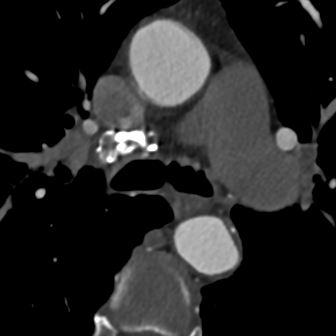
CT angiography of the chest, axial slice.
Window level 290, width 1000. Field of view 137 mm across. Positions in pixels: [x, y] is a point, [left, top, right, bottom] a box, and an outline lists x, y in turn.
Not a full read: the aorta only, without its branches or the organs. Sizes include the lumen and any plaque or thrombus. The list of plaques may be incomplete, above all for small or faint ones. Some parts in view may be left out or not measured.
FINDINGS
Proximal ascending aorta [130, 19, 209, 107]: not aneurysmal, dissected or narrowed, about 34 mm across. Patent lumen: about 420 HU.
Descending aorta [174, 215, 239, 275]: no aneurysm, dissection or stenosis, 28 x 24 mm.
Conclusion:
No aneurysm, dissection or stenosis here.